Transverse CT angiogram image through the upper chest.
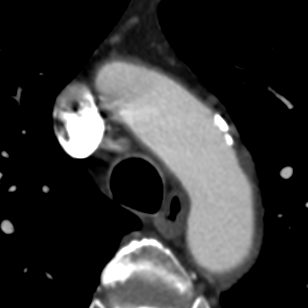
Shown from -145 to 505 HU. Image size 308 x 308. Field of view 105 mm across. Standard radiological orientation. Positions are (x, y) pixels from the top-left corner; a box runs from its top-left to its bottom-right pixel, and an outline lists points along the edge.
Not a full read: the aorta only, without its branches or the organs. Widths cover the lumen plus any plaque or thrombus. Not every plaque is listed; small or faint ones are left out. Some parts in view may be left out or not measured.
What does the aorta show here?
Aortic arch: outline (120, 62) (137, 64) (167, 76) (229, 122) (235, 136) (235, 156) (251, 186) (253, 203) (251, 246) (247, 256) (232, 269) (213, 273) (194, 258) (186, 238) (190, 213) (186, 189) (108, 107) (111, 69)
- finding: not aneurysmal, dissected or narrowed
- size: seen along its length, about 25 mm in width
- calcified plaque: (219, 120)